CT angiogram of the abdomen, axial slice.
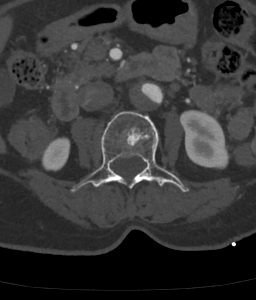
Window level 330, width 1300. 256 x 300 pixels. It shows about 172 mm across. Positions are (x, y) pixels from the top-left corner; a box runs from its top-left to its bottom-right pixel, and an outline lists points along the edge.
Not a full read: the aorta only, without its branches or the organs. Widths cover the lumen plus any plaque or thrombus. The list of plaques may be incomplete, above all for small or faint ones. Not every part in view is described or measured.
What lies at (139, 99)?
False lumen of the abdominal aorta.
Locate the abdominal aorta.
(130, 83)-(162, 109).
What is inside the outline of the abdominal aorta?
True lumen: outline (144, 83) (153, 83) (159, 87) (162, 93) (162, 100) (159, 103) (151, 100) (142, 92) (141, 87), on the left anterior side. False lumen: outline (139, 83) (142, 84) (140, 87) (141, 92) (151, 101) (151, 104) (154, 102) (156, 104) (152, 108) (143, 109) (132, 102) (130, 92) (132, 88), on the right posterior side, near 80 HU.
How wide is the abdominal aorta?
Measuring 22 by 18 mm.
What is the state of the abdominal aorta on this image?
Dissected, with a true and a false lumen.